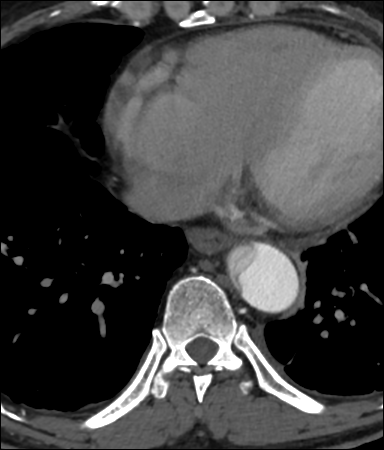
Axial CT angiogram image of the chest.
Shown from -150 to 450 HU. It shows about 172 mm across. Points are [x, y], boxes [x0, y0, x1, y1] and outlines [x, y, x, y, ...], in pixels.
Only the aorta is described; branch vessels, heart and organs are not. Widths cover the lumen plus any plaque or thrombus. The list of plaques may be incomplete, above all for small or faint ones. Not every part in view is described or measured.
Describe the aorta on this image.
Descending thoracic aorta: [230, 243, 302, 314]
- finding: dissected, with a true and a false lumen
- size: about 28 mm wide, cut at a slant
- true lumen: outline [240, 246, 254, 249, 251, 264, 243, 274, 239, 272, 231, 277, 230, 255], along the right anterior wall, about 230 HU
- false lumen: outline [254, 243, 264, 243, 278, 249, 293, 266, 297, 277, 297, 292, 287, 308, 264, 311, 251, 305, 242, 296, 242, 279, 254, 259], near 330 HU
- non-calcified wall material: outline [285, 251, 291, 252, 297, 258, 300, 272, 296, 271], on the left anterior side; outline [299, 291, 302, 291, 299, 305, 293, 311, 287, 312], on the left posterior side